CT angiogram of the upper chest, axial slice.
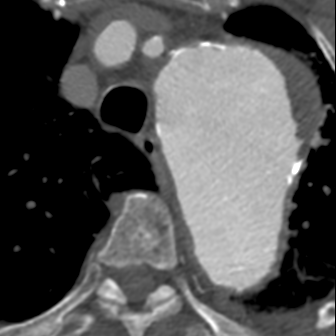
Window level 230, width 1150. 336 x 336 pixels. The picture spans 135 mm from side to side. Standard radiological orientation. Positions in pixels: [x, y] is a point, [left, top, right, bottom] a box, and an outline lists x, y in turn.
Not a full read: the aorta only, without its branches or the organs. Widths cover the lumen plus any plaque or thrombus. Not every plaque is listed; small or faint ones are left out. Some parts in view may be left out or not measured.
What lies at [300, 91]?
Non-calcified plaque or thrombus in the aortic arch.
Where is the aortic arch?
[149, 35, 313, 290].
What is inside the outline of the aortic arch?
Lumen: near 470 HU. Non-calcified plaque or thrombus: [282, 235]; outline [261, 48, 271, 48, 291, 56, 305, 70, 310, 80, 313, 109, 305, 129, 298, 135, 298, 124, 292, 117, 291, 100, 287, 96, 286, 79, 274, 62, 261, 52]. Calcified plaque: [159, 130]; [206, 44]; [295, 169].
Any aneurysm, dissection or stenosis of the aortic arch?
Aneurysmal dilatation.
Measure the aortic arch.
Seen along its length, about 62 mm in width.